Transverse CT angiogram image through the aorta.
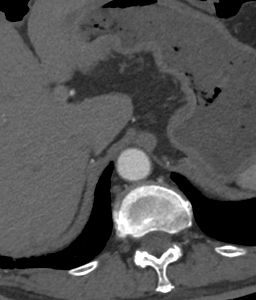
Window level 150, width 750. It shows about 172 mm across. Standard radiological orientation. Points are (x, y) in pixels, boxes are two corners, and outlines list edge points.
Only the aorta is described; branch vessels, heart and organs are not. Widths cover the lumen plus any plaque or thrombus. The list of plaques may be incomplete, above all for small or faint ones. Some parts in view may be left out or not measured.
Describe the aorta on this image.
Aorta: outline (127, 149) (140, 150) (148, 158) (149, 171) (144, 177) (130, 180) (119, 173) (117, 169) (118, 158) (121, 153)
- finding: not aneurysmal, dissected or narrowed
- size: diameter about 22 mm